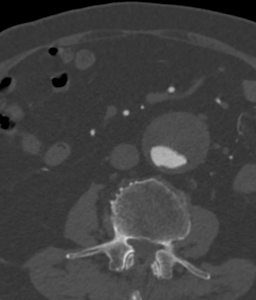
Transverse CT angiogram image through the abdomen.
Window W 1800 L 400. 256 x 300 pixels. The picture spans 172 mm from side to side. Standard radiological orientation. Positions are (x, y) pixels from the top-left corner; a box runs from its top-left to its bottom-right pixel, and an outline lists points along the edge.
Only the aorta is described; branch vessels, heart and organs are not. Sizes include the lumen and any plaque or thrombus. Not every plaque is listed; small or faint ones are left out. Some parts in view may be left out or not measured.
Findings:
Abdominal aorta (145, 112)-(206, 172): aneurysmal dilatation, about 42 mm across. Contrast-filled lumen: (165, 156), on the right posterior side, near 710 HU. Non-calcified wall material: (182, 132), around most of the circumference, about 40 HU.
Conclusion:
Aneurysm of the abdominal aorta. Non-calcified plaque or thrombus.